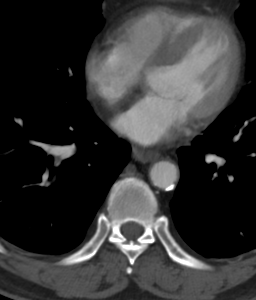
Transverse CT angiogram image through the chest.
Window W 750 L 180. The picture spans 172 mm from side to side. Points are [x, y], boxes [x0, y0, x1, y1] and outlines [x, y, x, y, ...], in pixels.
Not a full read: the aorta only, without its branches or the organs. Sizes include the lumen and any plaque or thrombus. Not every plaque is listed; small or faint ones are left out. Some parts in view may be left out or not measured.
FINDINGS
Descending aorta outline [159, 159, 170, 160, 177, 167, 178, 178, 172, 189, 156, 188, 149, 181, 149, 167, 153, 162]: single lumen, without aneurysm or stenosis, about 21 mm across. Lumen: outline [159, 162, 168, 162, 176, 169, 175, 180, 163, 188, 153, 182, 151, 178, 151, 170, 154, 165], near 260 HU. Calcified plaque: [169, 188], along the left posterior wall.
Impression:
No aneurysm, dissection or stenosis here. Atherosclerosis, with calcified plaque.